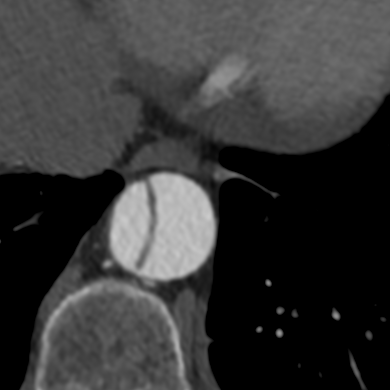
Transverse CT angiography image through the aorta.
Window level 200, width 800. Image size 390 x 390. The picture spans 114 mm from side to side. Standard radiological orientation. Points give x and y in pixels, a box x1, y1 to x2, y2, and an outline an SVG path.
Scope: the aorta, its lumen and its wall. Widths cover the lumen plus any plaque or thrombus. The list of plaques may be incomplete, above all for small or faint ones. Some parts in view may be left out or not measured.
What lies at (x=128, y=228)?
True lumen of the aorta.
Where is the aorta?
x1=110 y1=174 x2=215 y2=279.
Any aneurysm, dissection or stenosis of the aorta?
Dissection, with two lumens.
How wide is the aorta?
Diameter about 31 mm.
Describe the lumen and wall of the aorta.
True lumen: outline M141 181L146 183L151 225L144 227L148 229V239L135 264L138 270L132 272L110 250V221L120 197Z, on the right side, about 380 HU. False lumen: outline M182 177L208 197L215 222L211 250L197 269L183 276L146 279L138 271L149 249V232L159 225V195L154 181Z, along the left wall, about 380 HU.